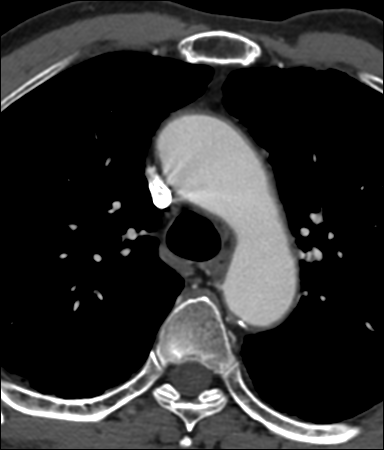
Transverse CT angiogram image through the upper chest.
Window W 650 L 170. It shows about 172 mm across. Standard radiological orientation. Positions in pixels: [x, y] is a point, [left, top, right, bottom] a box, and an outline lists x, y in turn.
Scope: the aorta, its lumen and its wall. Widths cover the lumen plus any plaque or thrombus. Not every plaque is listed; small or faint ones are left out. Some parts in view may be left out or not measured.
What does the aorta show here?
Aortic arch outline [184, 116, 212, 117, 225, 123, 242, 138, 263, 170, 294, 268, 291, 301, 268, 324, 240, 326, 225, 297, 225, 281, 239, 243, 236, 230, 222, 216, 183, 198, 167, 181, 159, 138, 170, 123]: wider than usual, cut lengthwise, about 36 mm wide. Calcified plaque: [241, 323].